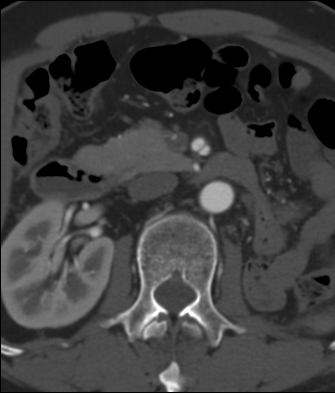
CT angiography of the abdomen, axial slice.
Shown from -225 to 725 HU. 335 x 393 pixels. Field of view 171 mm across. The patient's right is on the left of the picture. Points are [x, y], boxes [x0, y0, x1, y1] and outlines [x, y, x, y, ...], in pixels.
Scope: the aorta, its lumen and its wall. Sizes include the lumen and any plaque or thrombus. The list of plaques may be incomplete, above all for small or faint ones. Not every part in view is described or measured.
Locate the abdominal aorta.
Outline [211, 182, 224, 182, 232, 190, 232, 201, 222, 211, 208, 211, 200, 203, 200, 193].
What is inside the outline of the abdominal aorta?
Patent lumen: about 410 HU.
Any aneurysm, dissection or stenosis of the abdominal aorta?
Normal.
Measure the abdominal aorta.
18 x 15 mm.